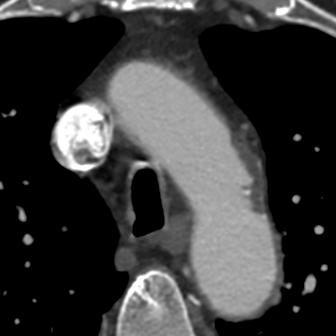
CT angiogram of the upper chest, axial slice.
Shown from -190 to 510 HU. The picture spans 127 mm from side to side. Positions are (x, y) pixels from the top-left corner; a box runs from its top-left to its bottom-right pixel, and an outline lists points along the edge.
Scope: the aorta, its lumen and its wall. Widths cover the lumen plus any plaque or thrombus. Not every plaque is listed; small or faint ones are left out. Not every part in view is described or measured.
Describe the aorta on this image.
Aortic arch: outline (128, 64) (159, 67) (189, 87) (260, 163) (266, 176) (269, 206) (267, 229) (273, 247) (274, 279) (267, 295) (248, 313) (228, 313) (218, 308) (201, 288) (192, 256) (196, 210) (169, 169) (157, 164) (141, 139) (119, 121) (119, 112) (110, 98) (110, 84)
- finding: not aneurysmal, dissected or narrowed
- size: seen along its length, about 30 mm in width
- contrast-filled lumen: near 260 HU
- non-calcified plaque or thrombus: outline (232, 135) (250, 150) (266, 176) (267, 217) (249, 208) (245, 185) (251, 178) (229, 144), near 30 HU